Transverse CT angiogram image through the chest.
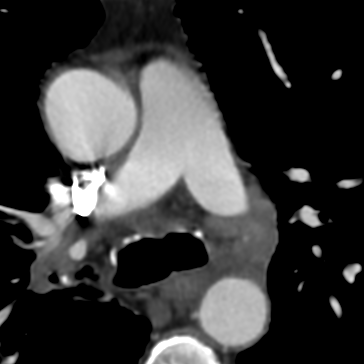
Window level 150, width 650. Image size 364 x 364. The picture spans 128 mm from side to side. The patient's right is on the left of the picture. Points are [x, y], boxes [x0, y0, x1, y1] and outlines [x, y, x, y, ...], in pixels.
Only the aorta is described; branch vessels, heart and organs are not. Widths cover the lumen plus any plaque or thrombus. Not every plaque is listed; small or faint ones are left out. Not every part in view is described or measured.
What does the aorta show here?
Ascending aorta outline [69, 72, 99, 75, 131, 99, 135, 119, 131, 133, 119, 147, 100, 147, 91, 158, 75, 158, 59, 141, 48, 116, 48, 93, 50, 87]: not aneurysmal, dissected or narrowed, diameter about 30 mm. Lumen: near 330 HU.
Descending aorta outline [223, 280, 246, 281, 262, 295, 264, 319, 261, 329, 244, 342, 222, 342, 202, 324, 200, 311, 204, 299, 208, 291]: single lumen, without aneurysm or stenosis, diameter about 23 mm. Lumen: near 290 HU.